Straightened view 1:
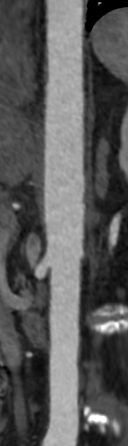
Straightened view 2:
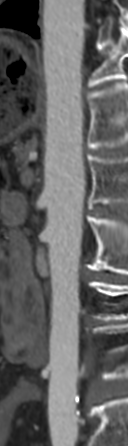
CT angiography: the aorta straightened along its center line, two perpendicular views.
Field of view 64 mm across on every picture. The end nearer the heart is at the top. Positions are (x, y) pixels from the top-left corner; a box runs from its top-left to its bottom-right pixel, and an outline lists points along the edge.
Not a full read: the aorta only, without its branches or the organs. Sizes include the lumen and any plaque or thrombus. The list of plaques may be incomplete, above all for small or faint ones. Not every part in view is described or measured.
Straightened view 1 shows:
Aorta from the diaphragm to the abdominal part outline (47, 0) (82, 0) (83, 133) (81, 135) (84, 220) (83, 253) (79, 259) (78, 275) (76, 357) (78, 420) (75, 445) (43, 445) (49, 429) (51, 398) (51, 269) (45, 262) (48, 241) (44, 215) (46, 141) (44, 137) (45, 110) (47, 109) (45, 98) (49, 81): single lumen, without aneurysm or stenosis, greatest width here about 20 mm.
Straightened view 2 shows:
Aorta from the diaphragm to the abdominal part outline (44, 0) (83, 0) (86, 26) (80, 59) (81, 156) (85, 184) (77, 270) (80, 310) (77, 315) (79, 375) (76, 405) (79, 421) (73, 445) (52, 445) (48, 419) (50, 379) (47, 367) (53, 292) (49, 245) (43, 234) (47, 209) (39, 205) (45, 185) (47, 132): single lumen, without aneurysm or stenosis, greatest width here about 20 mm. Wall calcification: (77, 399).
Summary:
No aneurysm, dissection or stenosis here. Atherosclerosis, with aortic wall calcification.